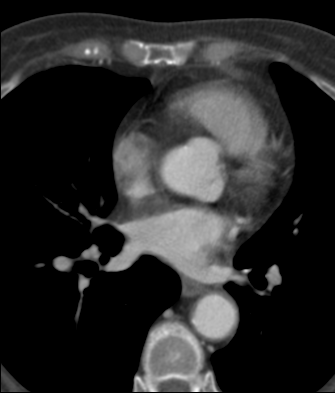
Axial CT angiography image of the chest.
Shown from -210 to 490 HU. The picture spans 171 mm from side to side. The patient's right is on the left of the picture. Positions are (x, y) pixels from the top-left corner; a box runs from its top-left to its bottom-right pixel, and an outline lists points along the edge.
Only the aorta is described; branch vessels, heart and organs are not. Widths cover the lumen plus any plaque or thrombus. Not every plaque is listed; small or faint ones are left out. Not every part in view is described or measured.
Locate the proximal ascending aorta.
Outline (195, 139) (205, 139) (215, 149) (214, 169) (219, 176) (219, 190) (213, 199) (175, 190) (162, 177) (168, 156) (183, 145) (192, 144).
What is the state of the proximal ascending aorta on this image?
Not aneurysmal, dissected or narrowed.
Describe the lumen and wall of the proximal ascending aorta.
Lumen: near 280 HU.
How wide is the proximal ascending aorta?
About 30 mm across.
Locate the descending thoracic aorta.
Outline (210, 295) (223, 297) (235, 311) (235, 320) (231, 328) (220, 337) (206, 336) (193, 323) (193, 316) (198, 304).
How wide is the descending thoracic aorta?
22 x 21 mm.
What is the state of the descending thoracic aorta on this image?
Single lumen, without aneurysm or stenosis.
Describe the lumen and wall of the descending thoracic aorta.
Lumen: near 300 HU.